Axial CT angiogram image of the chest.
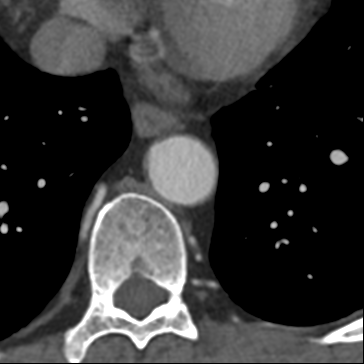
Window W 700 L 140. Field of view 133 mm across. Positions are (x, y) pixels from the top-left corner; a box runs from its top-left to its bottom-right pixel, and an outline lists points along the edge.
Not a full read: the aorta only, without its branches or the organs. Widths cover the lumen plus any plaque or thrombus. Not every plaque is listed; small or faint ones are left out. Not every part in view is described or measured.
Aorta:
Descending aorta outline (169, 138) (186, 138) (197, 143) (209, 155) (212, 181) (207, 192) (194, 201) (166, 198) (154, 186) (151, 149): single lumen, without aneurysm or stenosis, measuring 25 by 22 mm.
Conclusion:
No aneurysm, dissection or stenosis here.